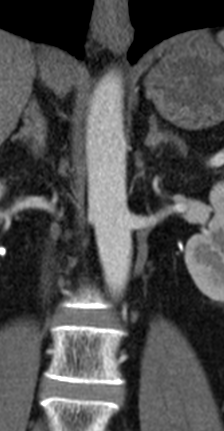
Coronal CT angiography reformat of the abdominal aorta.
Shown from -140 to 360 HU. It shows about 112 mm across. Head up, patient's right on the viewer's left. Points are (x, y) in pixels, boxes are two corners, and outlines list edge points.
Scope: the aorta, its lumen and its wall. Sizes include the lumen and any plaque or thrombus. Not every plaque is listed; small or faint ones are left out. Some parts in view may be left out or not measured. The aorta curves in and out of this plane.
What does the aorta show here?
Aorta from the diaphragm to the abdominal part: outline (105, 75) (119, 77) (121, 129) (127, 145) (124, 153) (125, 207) (137, 217) (137, 228) (129, 231) (128, 272) (120, 292) (109, 290) (96, 228) (89, 222) (89, 173) (87, 154) (82, 149) (86, 148) (91, 100)
- finding: no aneurysm, dissection or stenosis
- size: up to about 20 mm wide on this picture